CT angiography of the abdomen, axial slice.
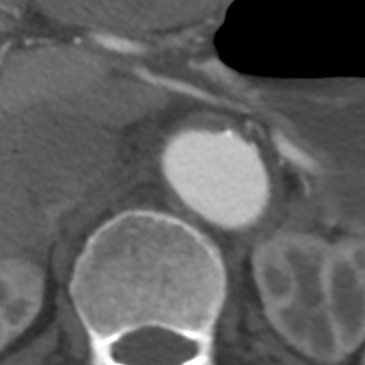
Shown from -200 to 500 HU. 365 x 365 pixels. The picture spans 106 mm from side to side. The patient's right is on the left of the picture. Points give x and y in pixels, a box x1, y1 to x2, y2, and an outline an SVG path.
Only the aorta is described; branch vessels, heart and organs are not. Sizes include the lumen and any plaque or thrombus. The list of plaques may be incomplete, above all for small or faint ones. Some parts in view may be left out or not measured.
Findings:
Abdominal aorta x1=162 y1=130 x2=267 y2=228: mild dilatation, about 26 mm wide, cut at a slant. Patent lumen: about 310 HU.
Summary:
Mild dilatation of the abdominal aorta.